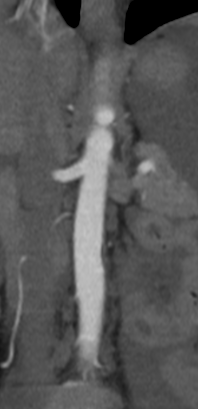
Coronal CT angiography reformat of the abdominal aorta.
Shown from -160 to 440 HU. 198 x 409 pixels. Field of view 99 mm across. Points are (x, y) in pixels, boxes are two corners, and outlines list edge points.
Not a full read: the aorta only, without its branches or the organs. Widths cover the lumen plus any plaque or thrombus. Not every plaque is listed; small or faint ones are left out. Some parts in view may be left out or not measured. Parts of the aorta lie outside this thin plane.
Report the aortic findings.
Abdominal aorta: outline (100, 105) (111, 108) (113, 118) (105, 127) (110, 133) (111, 147) (104, 176) (99, 248) (103, 270) (102, 302) (97, 339) (93, 351) (87, 352) (80, 339) (81, 308) (76, 294) (75, 220) (84, 179) (76, 166) (83, 159) (87, 140) (98, 124) (95, 116)
- finding: unremarkable
- size: only partly in this plane